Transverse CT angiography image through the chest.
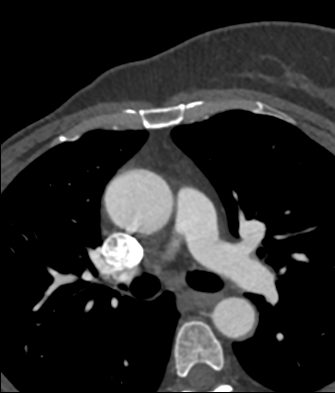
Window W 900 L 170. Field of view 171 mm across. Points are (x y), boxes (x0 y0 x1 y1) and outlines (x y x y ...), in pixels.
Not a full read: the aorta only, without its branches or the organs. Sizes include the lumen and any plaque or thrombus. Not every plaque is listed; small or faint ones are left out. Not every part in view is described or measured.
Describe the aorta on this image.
Ascending aorta outline (135 169 147 170 156 174 165 182 172 195 172 210 169 217 155 231 127 231 123 227 119 227 106 210 105 194 111 181 121 174): single lumen, without aneurysm or stenosis, about 34 mm across.
Descending aorta outline (230 297 245 300 253 309 252 326 237 337 224 334 212 318 216 305): normal, 21 x 20 mm.